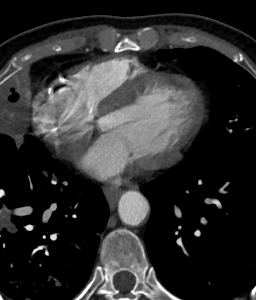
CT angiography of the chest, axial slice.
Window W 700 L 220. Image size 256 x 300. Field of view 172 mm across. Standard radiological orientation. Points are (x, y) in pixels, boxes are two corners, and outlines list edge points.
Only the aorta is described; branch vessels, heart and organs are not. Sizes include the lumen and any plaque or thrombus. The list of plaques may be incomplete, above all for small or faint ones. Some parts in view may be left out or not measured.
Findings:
Descending aorta (118, 191)-(148, 224): single lumen, without aneurysm or stenosis, about 22 mm across. Patent lumen: near 360 HU.
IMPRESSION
No aneurysm, dissection or stenosis here.